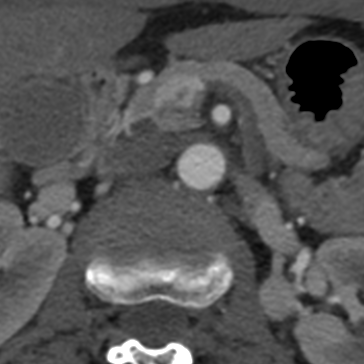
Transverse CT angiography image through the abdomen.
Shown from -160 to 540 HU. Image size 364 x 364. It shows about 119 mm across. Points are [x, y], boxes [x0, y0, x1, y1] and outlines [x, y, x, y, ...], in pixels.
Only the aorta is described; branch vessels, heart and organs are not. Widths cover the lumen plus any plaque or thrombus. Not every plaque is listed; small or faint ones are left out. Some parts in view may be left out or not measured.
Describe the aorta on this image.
Abdominal aorta: [178, 142, 226, 188]
- finding: single lumen, without aneurysm or stenosis
- size: measuring 17 by 15 mm